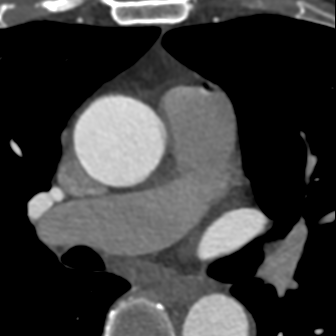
Transverse CT angiography image through the chest.
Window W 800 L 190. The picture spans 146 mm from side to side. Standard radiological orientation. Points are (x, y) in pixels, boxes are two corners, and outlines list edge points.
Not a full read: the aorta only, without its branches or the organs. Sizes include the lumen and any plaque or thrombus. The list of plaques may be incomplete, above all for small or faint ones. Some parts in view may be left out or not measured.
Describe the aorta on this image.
Proximal ascending aorta: outline (111, 96) (130, 97) (141, 102) (153, 111) (164, 130) (164, 147) (158, 163) (142, 181) (131, 186) (111, 186) (92, 178) (83, 169) (74, 149) (75, 124) (94, 102)
- finding: mild dilatation
- size: about 40 mm across
- lumen: near 430 HU
Descending thoracic aorta: outline (209, 295) (224, 295) (242, 308) (246, 315) (247, 335) (183, 335) (183, 324) (191, 307) (199, 299)
- finding: single lumen, without aneurysm or stenosis
- size: partly outside the picture